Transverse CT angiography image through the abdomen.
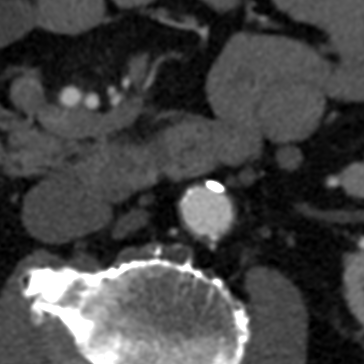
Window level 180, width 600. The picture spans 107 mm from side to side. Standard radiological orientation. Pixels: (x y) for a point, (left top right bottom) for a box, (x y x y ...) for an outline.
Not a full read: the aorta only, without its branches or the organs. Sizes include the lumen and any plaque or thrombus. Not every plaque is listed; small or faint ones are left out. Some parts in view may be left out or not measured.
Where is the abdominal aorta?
(181 182 230 235).
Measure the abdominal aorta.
About 15 mm across.
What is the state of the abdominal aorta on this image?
No aneurysm, dissection or stenosis.
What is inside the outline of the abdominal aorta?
Patent lumen: outline (196 187 222 193 230 208 230 218 212 234 200 233 185 219 182 209). Wall calcification: (216 186), on the left anterior side.